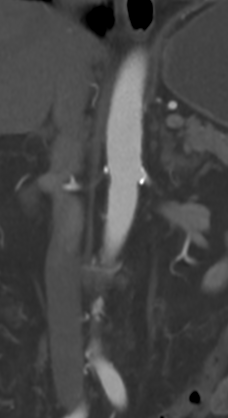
CT angiography of the abdomen, coronal view.
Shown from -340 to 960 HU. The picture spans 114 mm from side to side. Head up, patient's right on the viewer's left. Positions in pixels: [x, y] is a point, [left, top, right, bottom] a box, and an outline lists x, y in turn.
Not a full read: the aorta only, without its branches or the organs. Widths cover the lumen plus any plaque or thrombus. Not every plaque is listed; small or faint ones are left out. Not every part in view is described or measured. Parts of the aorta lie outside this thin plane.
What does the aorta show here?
Aorta from the diaphragm to the abdominal part [101, 54, 144, 255]: single lumen, without aneurysm or stenosis, up to about 18 mm wide on this picture. Wall calcification: [141, 181].